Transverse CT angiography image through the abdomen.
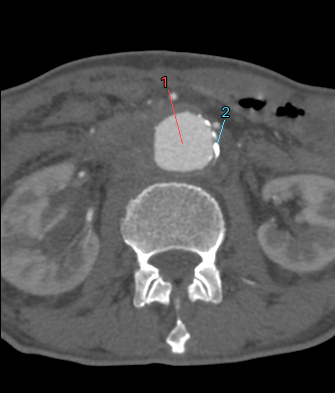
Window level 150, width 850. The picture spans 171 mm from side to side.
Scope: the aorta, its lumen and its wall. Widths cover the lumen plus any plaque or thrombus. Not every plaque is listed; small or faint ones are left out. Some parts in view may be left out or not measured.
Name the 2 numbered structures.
1. Contrast-filled lumen of the abdominal aorta.
2. Calcified plaque in the abdominal aorta.
Aneurysm of the abdominal aorta. Calcified and non-calcified wall material.